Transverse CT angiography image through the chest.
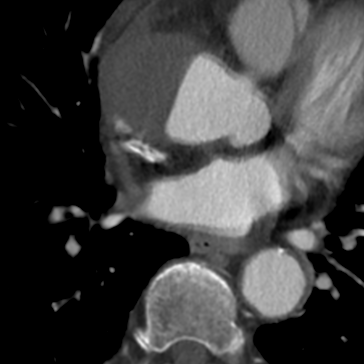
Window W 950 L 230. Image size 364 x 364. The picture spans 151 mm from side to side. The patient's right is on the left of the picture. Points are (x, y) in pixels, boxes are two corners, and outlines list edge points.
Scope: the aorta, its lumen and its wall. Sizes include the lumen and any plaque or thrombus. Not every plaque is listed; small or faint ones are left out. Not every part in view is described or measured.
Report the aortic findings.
[{"segment": "proximal ascending aorta", "location": "(100, 29)-(269, 144)", "finding": "dissected segment", "size": "seen along its length, about 43 mm in width", "true lumen": "outline (199, 55) (212, 55) (230, 76) (236, 74) (247, 77) (253, 86) (254, 95) (257, 90) (262, 93) (269, 121) (260, 138) (249, 144) (233, 144) (228, 136) (198, 142) (178, 141) (168, 136) (166, 126) (176, 102) (176, 92) (179, 91) (187, 68), about 400 HU", "non-calcified plaque or thrombus": "(142, 77), near 30 HU"},
{"segment": "descending thoracic aorta", "location": "(242, 247)-(304, 315)", "finding": "single lumen, without aneurysm or stenosis", "size": "about 27 mm across", "patent lumen": "near 390 HU", "wall calcification": "(280, 251), along the anterior wall"}]